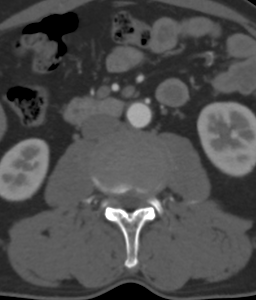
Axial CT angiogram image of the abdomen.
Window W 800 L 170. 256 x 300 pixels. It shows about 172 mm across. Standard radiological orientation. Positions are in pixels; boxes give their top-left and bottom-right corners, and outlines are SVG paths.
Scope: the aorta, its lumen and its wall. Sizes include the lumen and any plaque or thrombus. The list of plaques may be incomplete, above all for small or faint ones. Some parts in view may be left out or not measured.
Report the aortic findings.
Abdominal aorta: x1=128 y1=103 x2=149 y2=126
- finding: not aneurysmal, dissected or narrowed
- size: measuring 16 by 15 mm